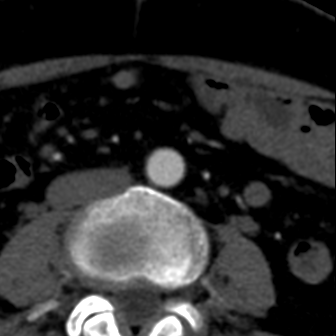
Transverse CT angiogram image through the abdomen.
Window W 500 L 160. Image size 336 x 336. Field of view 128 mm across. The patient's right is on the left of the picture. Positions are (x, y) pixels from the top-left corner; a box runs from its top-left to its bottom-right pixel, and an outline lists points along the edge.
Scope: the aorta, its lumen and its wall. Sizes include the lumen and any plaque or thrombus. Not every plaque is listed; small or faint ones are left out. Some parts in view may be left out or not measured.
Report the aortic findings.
Abdominal aorta (148, 151)-(182, 184): unremarkable, about 13 mm across.